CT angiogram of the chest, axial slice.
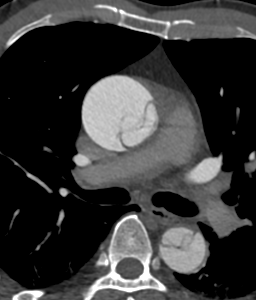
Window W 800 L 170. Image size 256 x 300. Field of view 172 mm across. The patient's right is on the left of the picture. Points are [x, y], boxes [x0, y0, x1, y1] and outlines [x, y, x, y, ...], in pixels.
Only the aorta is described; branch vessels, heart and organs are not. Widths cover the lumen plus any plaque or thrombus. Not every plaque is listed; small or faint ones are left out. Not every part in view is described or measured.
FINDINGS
Ascending aorta [82, 76, 157, 151]: dissection, with two lumens, 51 x 50 mm. True lumen: outline [150, 99, 152, 99, 157, 114, 156, 128, 137, 145, 128, 146, 124, 142, 125, 130, 132, 130, 140, 124, 145, 113, 144, 103], on the left posterior side. False lumen: [113, 105], about 380 HU.
Descending aorta [160, 227, 205, 272]: dissection, diameter about 31 mm. True lumen: outline [179, 227, 191, 230, 194, 235, 193, 239, 181, 246, 172, 246, 171, 244, 168, 246, 163, 244, 162, 236, 164, 233, 171, 228], on the anterior side. False lumen: outline [197, 232, 201, 235, 205, 245, 205, 254, 202, 261, 194, 271, 181, 272, 171, 268, 160, 256, 160, 246, 180, 249, 192, 241], on the left posterior side, near 300 HU.
Conclusion:
Dissection of the ascending aorta and descending aorta. The ascending aorta is involved: Stanford type A.